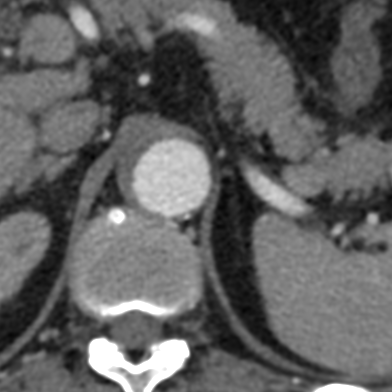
CT angiogram of the aorta, axial slice.
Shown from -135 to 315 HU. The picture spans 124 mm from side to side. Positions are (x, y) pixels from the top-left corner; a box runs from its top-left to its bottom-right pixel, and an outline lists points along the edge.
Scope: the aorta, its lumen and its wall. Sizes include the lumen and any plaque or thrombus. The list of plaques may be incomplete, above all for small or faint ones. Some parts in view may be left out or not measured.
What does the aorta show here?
Aorta outline (153, 131) (173, 131) (184, 136) (203, 153) (208, 164) (208, 193) (186, 215) (145, 215) (122, 192) (120, 163) (124, 153) (141, 136): dissected segment, measuring 29 by 28 mm. True lumen: outline (173, 138) (184, 140) (203, 153) (210, 185) (196, 207) (167, 217) (142, 207) (132, 183) (137, 163) (149, 147). Non-calcified plaque or thrombus: (132, 157), on the right anterior side, near 50 HU.